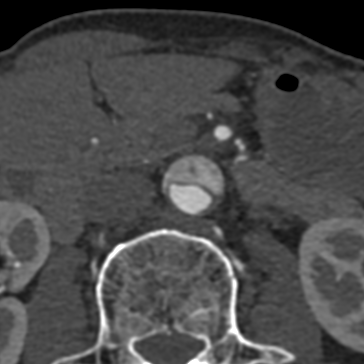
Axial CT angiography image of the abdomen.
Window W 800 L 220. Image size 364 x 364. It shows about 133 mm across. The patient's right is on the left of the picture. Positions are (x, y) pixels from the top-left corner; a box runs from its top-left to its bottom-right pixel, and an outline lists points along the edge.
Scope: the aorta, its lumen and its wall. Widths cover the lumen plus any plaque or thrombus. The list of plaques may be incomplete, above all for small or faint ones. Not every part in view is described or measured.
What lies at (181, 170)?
False lumen of the abdominal aorta.
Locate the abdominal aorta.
Outline (184, 157) (203, 157) (213, 163) (221, 174) (221, 189) (199, 213) (187, 213) (178, 208) (163, 187) (165, 174).
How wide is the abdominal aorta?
21 x 20 mm.
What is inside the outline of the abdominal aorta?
True lumen: outline (171, 185) (193, 185) (211, 202) (198, 213) (187, 213) (169, 197), on the posterior side, about 400 HU. False lumen: outline (184, 157) (203, 157) (213, 163) (215, 168) (212, 171) (221, 175) (221, 189) (215, 193) (209, 187) (211, 182) (202, 177) (197, 178) (196, 184) (172, 180) (170, 168), along the anterior wall, about 230 HU.
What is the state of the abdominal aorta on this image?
Dissected, with a true and a false lumen.